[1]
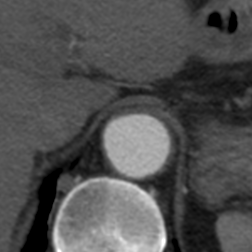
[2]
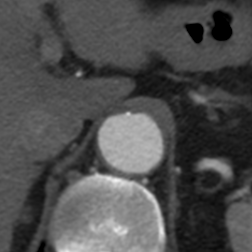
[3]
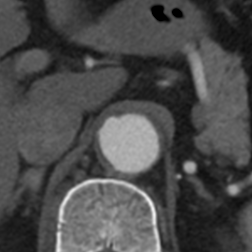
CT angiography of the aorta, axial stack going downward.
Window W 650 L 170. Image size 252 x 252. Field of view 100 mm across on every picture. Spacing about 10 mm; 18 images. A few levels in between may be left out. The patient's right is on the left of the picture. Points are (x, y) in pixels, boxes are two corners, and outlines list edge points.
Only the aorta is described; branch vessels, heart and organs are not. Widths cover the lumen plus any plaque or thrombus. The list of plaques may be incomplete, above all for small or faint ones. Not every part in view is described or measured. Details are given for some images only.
Image 3. Aorta outline (128, 112) (144, 116) (153, 125) (158, 135) (158, 155) (146, 169) (134, 174) (120, 174) (102, 161) (98, 152) (98, 130) (108, 118) (118, 118): no aneurysm, dissection or stenosis, about 25 mm across.
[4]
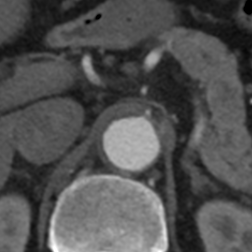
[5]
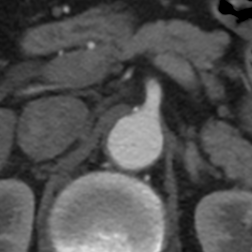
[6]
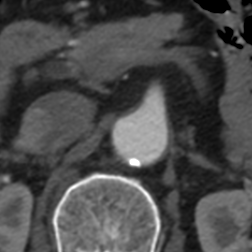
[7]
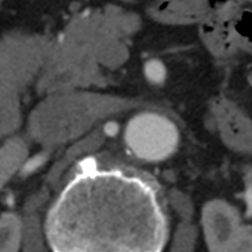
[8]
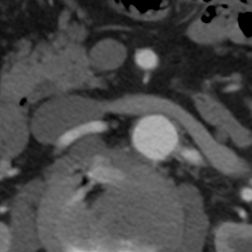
Image 8. Abdominal aorta outline (147, 114) (161, 114) (180, 130) (183, 150) (179, 154) (152, 160) (135, 148) (132, 133) (135, 125): no aneurysm, dissection or stenosis, measuring 21 by 18 mm.
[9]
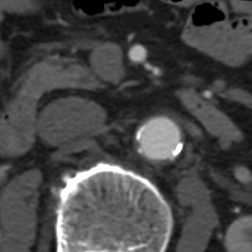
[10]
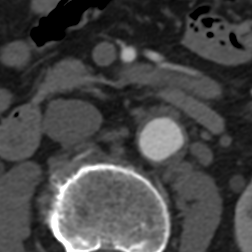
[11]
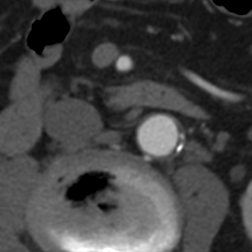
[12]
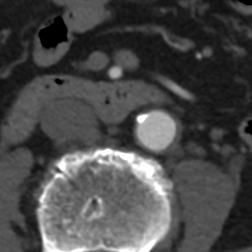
Image 10. Abdominal aorta outline (152, 118) (173, 119) (183, 129) (185, 147) (173, 162) (152, 162) (137, 150) (137, 130): single lumen, without aneurysm or stenosis, diameter about 20 mm. Lumen: (160, 138). Non-calcified plaque or thrombus: (174, 156), along the left posterior wall.
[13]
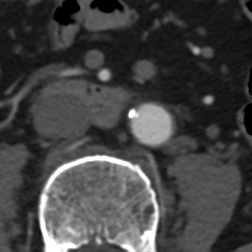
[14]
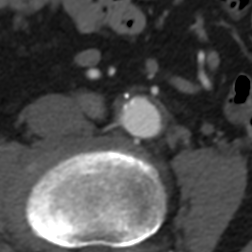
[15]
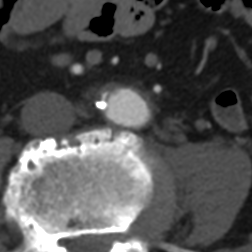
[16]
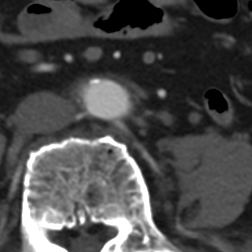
Image 16. Abdominal aorta outline (86, 79) (107, 79) (119, 84) (128, 95) (129, 110) (119, 118) (92, 115) (76, 96) (76, 89): single lumen, without aneurysm or stenosis, short axis about 15 mm (oblique cut). Non-calcified plaque or thrombus: (79, 91), on the right anterior side.
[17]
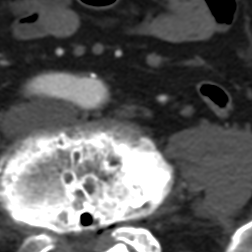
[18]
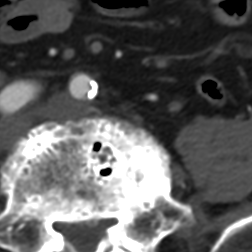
Image 17. Left iliac artery (88, 92): no dissection or stenosis seen.
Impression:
No aneurysm, dissection or stenosis on these images. Atherosclerosis, with calcified plaque and non-calcified plaque or thrombus.